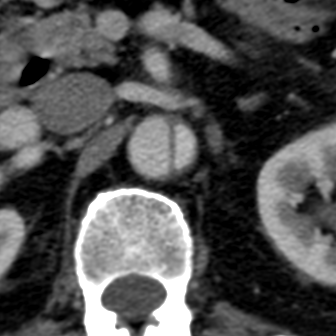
Transverse CT angiogram image through the abdomen.
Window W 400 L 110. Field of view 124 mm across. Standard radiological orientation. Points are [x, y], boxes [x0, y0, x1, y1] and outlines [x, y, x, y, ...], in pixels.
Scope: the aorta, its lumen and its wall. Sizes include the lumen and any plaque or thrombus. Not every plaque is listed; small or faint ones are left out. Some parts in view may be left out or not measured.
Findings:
Abdominal aorta [130, 118, 192, 175]: dissected, with a true and a false lumen, diameter about 22 mm. True lumen: outline [148, 118, 161, 118, 169, 129, 170, 164, 167, 173, 161, 175, 143, 173, 131, 159, 132, 136], on the right side. False lumen: outline [177, 126, 192, 141, 190, 160, 181, 168, 173, 165], along the left wall, near 180 HU.
Impression:
Dissection of the abdominal aorta.